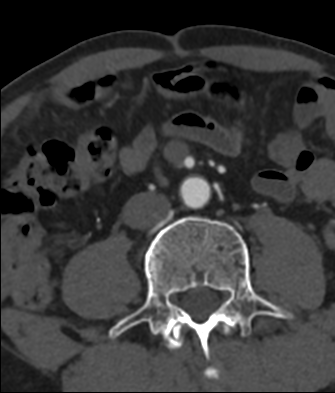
Transverse CT angiography image through the abdomen.
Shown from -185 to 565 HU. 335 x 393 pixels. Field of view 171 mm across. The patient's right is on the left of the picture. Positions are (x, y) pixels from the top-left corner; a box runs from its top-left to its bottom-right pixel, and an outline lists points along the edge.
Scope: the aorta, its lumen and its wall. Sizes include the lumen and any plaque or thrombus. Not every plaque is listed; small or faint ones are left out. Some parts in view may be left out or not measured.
Aorta:
Abdominal aorta (183, 179)-(207, 205): single lumen, without aneurysm or stenosis, about 14 mm across. Lumen: near 350 HU.
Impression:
No aneurysm, dissection or stenosis here.